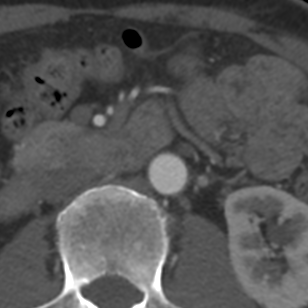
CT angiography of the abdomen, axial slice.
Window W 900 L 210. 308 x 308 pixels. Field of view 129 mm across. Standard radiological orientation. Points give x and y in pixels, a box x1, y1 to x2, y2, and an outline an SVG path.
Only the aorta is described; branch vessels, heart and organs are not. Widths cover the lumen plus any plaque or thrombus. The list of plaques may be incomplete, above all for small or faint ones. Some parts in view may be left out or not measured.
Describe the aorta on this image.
Abdominal aorta outline M161 155L178 158L186 169L184 182L174 192H160L150 179V166Z: normal, measuring 16 by 15 mm.